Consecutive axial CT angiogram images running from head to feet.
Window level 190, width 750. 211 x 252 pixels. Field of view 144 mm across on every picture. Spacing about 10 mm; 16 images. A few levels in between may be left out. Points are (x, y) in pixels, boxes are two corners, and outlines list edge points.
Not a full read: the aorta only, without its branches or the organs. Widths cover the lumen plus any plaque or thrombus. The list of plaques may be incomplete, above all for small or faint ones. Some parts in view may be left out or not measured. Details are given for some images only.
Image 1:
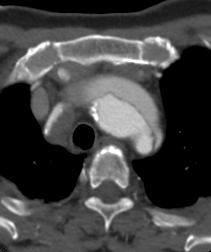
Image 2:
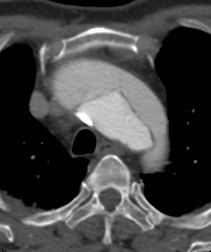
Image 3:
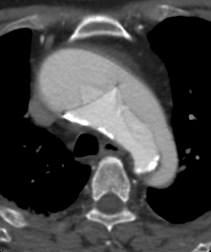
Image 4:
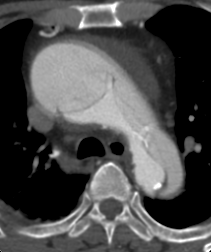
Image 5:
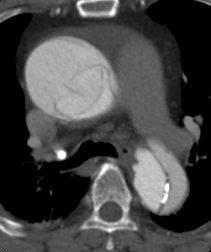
Image 5. Ascending aorta outline (60, 36) (77, 38) (91, 45) (103, 56) (113, 73) (116, 83) (116, 95) (111, 105) (92, 122) (85, 124) (69, 124) (62, 122) (52, 115) (45, 113) (31, 98) (28, 90) (26, 66) (31, 53) (44, 42): aneurysm with dissection, 65 x 56 mm. True lumen: (88, 94), on the left posterior side. False lumen: (53, 65), on the right anterior side, about 320 HU. Non-calcified plaque or thrombus: (82, 122), on the posterior side. Descending thoracic aorta outline (144, 141) (156, 141) (160, 143) (175, 158) (185, 177) (186, 188) (184, 195) (172, 209) (165, 213) (154, 211) (145, 205) (131, 181) (129, 155) (137, 145): dissection, short axis about 35 mm (oblique cut). True lumen: (149, 180), on the right side. False lumen: (163, 157), on the anterior side; (176, 199), on the left posterior side. Non-calcified plaque or thrombus: (132, 158), on the right anterior side. Wall calcification: (166, 188), along the left posterior wall.
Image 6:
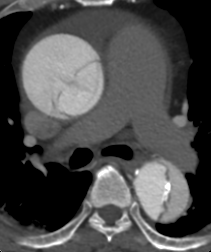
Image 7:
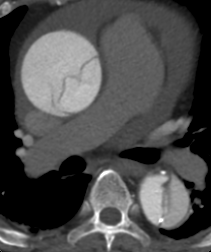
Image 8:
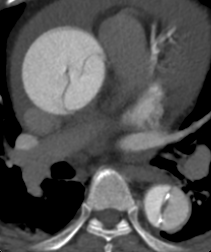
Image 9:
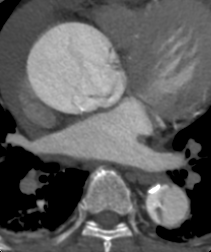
Image 8. Ascending aorta outline (58, 28) (70, 28) (88, 33) (102, 49) (103, 53) (103, 78) (94, 96) (83, 106) (66, 113) (48, 112) (36, 105) (27, 93) (23, 80) (23, 63) (31, 45) (45, 32): dissected and aneurysmal, 60 x 55 mm. True lumen: (82, 89), on the left posterior side. False lumen: (49, 62), about 320 HU. Descending thoracic aorta outline (158, 185) (168, 185) (174, 190) (179, 190) (187, 202) (188, 211) (186, 217) (175, 227) (169, 229) (155, 226) (149, 221) (146, 214) (146, 195) (152, 187): dissection, measuring 31 by 29 mm. True lumen: (154, 197), along the right anterior wall. False lumen: (179, 205), along the left wall, about 270 HU. Wall calcification: (160, 220), along the right posterior wall; (167, 196), on the anterior side.
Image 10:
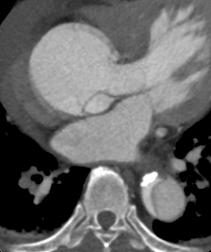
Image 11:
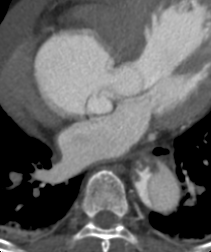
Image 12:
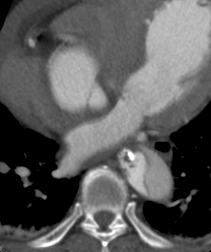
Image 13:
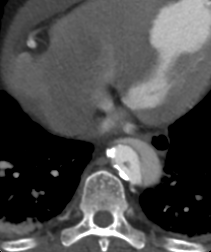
Image 13. Descending thoracic aorta outline (121, 139) (139, 140) (155, 153) (158, 174) (152, 182) (132, 183) (121, 177) (113, 167) (113, 162) (106, 154) (106, 151) (115, 146): dissection, short axis about 28 mm (oblique cut). True lumen: (135, 169), on the posterior side. False lumen: (150, 167), along the left wall, about 220 HU. Wall calcification: (109, 153), along the right wall; (122, 175), along the right posterior wall.
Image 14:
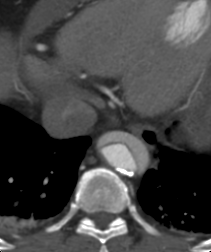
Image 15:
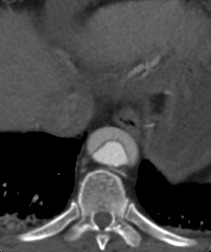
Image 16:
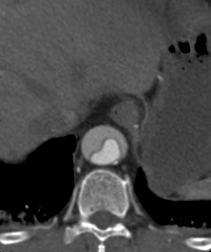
Image 14. Aorta outline (111, 132) (126, 133) (138, 140) (145, 148) (147, 161) (144, 167) (134, 175) (128, 175) (118, 171) (101, 152) (99, 140): dissection, with two lumens, about 25 mm wide, cut at a slant. True lumen: (118, 155), on the right posterior side. False lumen: (140, 152), on the left anterior side, about 220 HU. Wall calcification: (123, 171), along the posterior wall.
IMPRESSION
Aneurysm of the ascending aorta and aortic arch, seen from images 3 to 9, widest on image 9 (short axis about 60 mm). Dissection of the ascending aorta, aortic arch and descending thoracic aorta, seen from images 1 to 16, widest on image 5 (short axis about 56 mm). The ascending aorta is involved: Stanford type A. Calcified plaque.